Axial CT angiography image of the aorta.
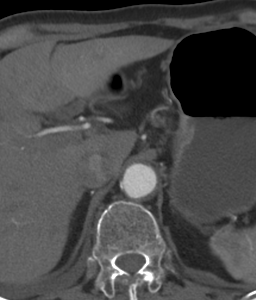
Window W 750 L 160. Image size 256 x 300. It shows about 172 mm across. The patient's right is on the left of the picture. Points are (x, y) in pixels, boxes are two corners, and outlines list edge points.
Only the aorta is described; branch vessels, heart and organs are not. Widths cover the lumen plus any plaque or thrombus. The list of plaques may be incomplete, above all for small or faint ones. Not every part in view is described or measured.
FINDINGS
Aorta (120, 164)-(155, 200): single lumen, without aneurysm or stenosis, about 24 mm across. Non-calcified plaque or thrombus: (146, 196), on the posterior side.
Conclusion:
No aneurysm, dissection or stenosis here. Atherosclerosis, with non-calcified plaque or thrombus.